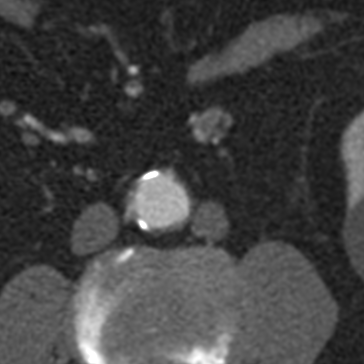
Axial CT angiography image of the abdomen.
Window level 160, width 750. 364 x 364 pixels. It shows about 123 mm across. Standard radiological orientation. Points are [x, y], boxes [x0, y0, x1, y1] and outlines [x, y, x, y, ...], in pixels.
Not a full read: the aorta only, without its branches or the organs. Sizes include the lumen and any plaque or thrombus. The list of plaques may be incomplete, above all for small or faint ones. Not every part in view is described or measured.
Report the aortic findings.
Abdominal aorta [130, 171, 188, 227]: no aneurysm, dissection or stenosis, measuring 20 by 19 mm. Calcified plaque: [143, 225], along the right posterior wall; [152, 174], along the anterior wall.